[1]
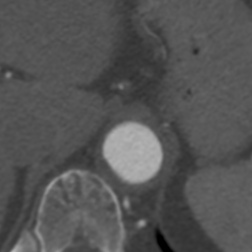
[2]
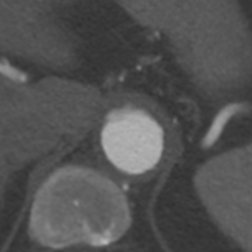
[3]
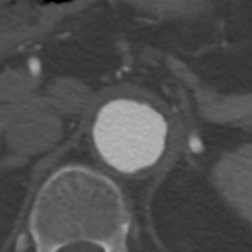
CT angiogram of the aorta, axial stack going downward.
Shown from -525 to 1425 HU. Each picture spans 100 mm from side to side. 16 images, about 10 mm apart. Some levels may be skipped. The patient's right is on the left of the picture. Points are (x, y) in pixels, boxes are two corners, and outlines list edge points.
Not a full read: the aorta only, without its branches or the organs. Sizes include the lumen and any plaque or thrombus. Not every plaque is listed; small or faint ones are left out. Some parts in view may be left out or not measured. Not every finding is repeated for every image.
Image 3. Aorta (87, 98)-(167, 173): wider than usual, about 31 mm across. Non-calcified plaque or thrombus: (92, 149), on the right side.
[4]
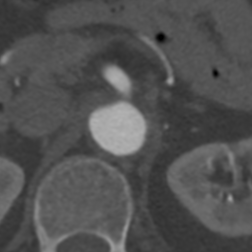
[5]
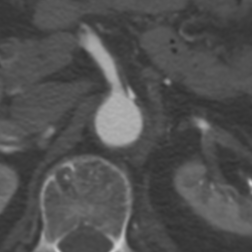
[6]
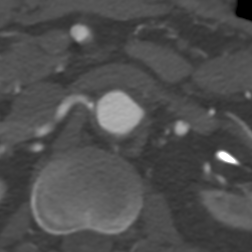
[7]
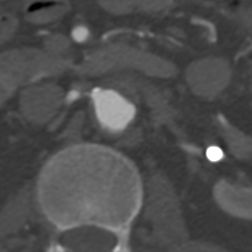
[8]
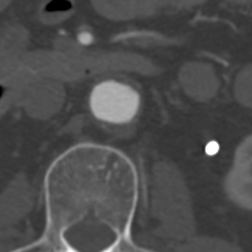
Image 8. Abdominal aorta (89, 78)-(139, 129): single lumen, without aneurysm or stenosis, diameter about 21 mm. Non-calcified plaque or thrombus: (116, 126), along the posterior wall; (124, 81), on the anterior side.
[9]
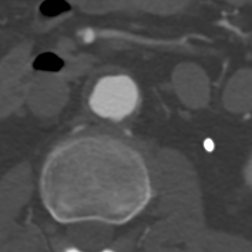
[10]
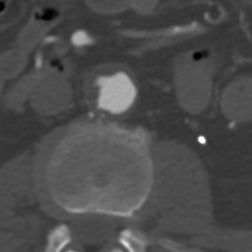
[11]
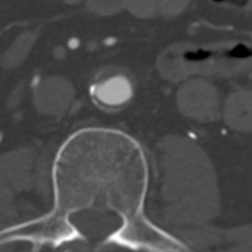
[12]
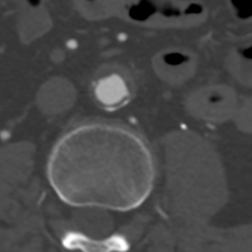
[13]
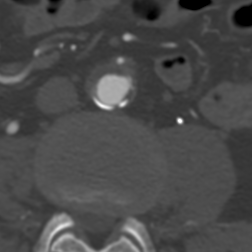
Image 12. Abdominal aorta (91, 68)-(132, 109): thickened wall, lumen only mildly narrowed, about 17 mm across. Contrast-filled lumen: (111, 90), taking 55% of the vessel's area. Non-calcified plaque or thrombus: (105, 72), on the anterior side; (129, 83), on the left side.
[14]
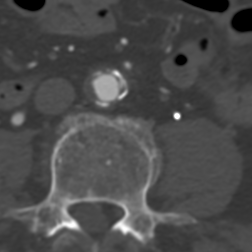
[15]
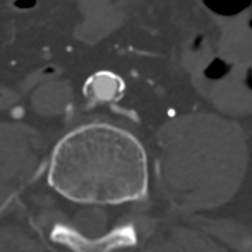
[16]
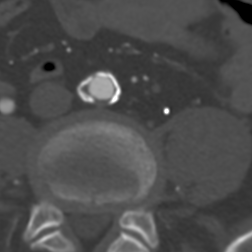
Image 16. Abdominal aorta (77, 71)-(120, 106): luminal narrowing, 18 x 14 mm. Contrast-filled lumen: (100, 88), 40% of the cross-section. Non-calcified plaque or thrombus: (102, 103), on the posterior side. Calcified plaque: (114, 99), around most of the circumference.
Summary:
Stenosis of the abdominal aorta, seen from images 14 to 16. Wall thickening (plaque or thrombus) of the abdominal aorta, seen from images 12 to 15. Mild dilatation of the aorta, seen from images 2 to 3. Calcified plaque and non-calcified plaque or thrombus.